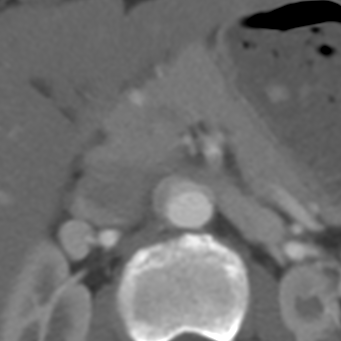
CT angiography of the abdomen, axial slice.
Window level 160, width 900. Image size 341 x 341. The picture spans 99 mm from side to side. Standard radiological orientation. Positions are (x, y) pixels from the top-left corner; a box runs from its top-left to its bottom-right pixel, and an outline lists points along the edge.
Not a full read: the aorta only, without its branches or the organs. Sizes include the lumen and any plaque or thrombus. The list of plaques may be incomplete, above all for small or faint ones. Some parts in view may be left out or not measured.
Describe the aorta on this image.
Abdominal aorta (154, 174)-(210, 226): no aneurysm, dissection or stenosis, short axis about 13 mm (oblique cut). Patent lumen: outline (183, 182) (193, 183) (208, 195) (210, 217) (201, 226) (177, 226) (165, 214) (172, 193) (170, 186), near 340 HU.